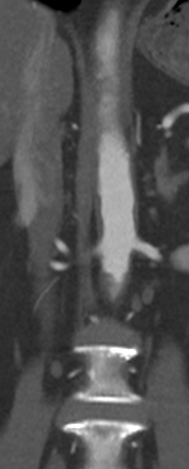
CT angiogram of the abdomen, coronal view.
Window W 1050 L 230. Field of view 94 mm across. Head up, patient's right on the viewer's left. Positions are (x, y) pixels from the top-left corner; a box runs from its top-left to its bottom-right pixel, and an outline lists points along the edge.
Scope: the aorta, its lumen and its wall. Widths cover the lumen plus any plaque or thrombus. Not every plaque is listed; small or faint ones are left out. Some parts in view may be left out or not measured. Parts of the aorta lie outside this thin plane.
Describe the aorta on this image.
Abdominal aorta (99, 135)-(134, 279): no aneurysm, dissection or stenosis, cut off-center by this plane.